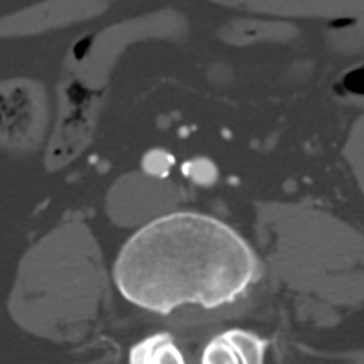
CT angiogram of the lower abdomen, axial slice.
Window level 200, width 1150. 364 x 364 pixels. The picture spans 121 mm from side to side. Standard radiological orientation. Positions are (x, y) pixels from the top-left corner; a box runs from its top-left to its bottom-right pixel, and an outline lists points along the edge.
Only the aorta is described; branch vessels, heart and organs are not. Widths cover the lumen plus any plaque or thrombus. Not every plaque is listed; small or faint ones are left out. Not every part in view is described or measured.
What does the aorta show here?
Right iliac artery: (156, 163)
- finding: no dissection or stenosis seen